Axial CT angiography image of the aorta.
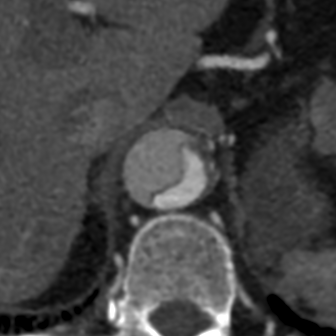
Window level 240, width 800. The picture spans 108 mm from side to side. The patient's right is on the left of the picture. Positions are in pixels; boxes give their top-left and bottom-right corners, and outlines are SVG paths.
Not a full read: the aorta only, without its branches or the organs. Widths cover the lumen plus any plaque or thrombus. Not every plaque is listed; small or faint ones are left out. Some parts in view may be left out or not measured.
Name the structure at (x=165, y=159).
False lumen of the aorta.
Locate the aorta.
x1=127 y1=132 x2=215 y2=208.
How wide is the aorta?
Measuring 29 by 25 mm.
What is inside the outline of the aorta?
True lumen: (x=190, y=185), along the left posterior wall. False lumen: outline M154 132L184 134L186 143L180 151L184 168L167 191L159 187L138 196L136 189H129L127 170L131 168L127 159H136L134 148L140 142H147Z, on the right anterior side, about 200 HU. Non-calcified plaque or thrombus: outline M188 136L202 140L213 153L212 179L206 176L204 162L186 146Z, on the left anterior side.
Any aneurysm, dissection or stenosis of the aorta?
Dissection.